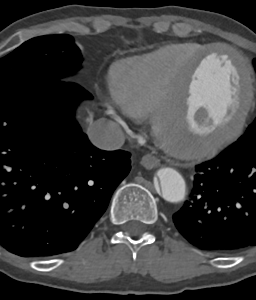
Transverse CT angiogram image through the chest.
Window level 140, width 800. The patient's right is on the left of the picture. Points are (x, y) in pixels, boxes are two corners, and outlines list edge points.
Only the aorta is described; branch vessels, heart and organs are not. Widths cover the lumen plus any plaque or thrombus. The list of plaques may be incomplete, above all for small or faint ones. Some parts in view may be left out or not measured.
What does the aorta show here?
Descending thoracic aorta outline (165, 167) (169, 167) (177, 171) (184, 180) (186, 193) (184, 198) (180, 201) (168, 201) (162, 193) (157, 192) (152, 187) (155, 174) (159, 169): dissection, with two lumens. True lumen: outline (155, 175) (159, 180) (160, 192) (156, 191) (153, 184), along the right wall, near 300 HU. False lumen: (173, 186), about 300 HU.